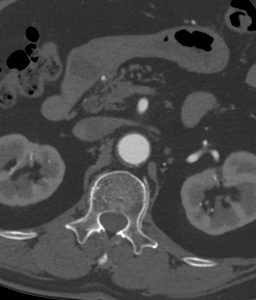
CT angiogram of the abdomen, axial slice.
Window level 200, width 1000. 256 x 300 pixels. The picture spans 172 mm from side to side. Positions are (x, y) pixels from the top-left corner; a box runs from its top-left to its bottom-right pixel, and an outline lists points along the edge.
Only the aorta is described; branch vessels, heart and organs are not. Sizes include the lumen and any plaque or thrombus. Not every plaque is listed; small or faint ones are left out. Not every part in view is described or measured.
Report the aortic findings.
Abdominal aorta: outline (130, 134) (138, 134) (148, 143) (148, 154) (137, 166) (131, 166) (126, 163) (121, 158) (118, 150) (119, 142)
- finding: no aneurysm, dissection or stenosis
- size: 22 x 21 mm